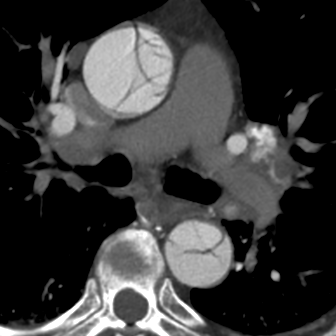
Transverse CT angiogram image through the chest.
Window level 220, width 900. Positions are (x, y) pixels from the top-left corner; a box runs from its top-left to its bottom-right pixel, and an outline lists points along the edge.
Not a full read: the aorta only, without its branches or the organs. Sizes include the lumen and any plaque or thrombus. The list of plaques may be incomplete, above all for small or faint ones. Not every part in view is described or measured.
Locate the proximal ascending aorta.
(83, 26)-(172, 116).
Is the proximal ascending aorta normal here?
Dissection, with two lumens.
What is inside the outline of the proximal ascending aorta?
True lumen: outline (141, 27) (158, 35) (160, 41) (155, 42) (159, 45) (163, 42) (171, 53) (171, 73) (163, 89) (146, 76) (140, 65), on the left anterior side. False lumen: (107, 71), on the right posterior side, about 440 HU.
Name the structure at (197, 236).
True lumen of the descending aorta.
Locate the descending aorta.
(165, 221)-(231, 286).
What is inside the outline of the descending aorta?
True lumen: (197, 236), along the anterior wall. False lumen: (197, 269), along the posterior wall, near 380 HU.
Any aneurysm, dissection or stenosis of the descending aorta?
Dissection, with two lumens.
The ascending aorta is involved: Stanford type A.